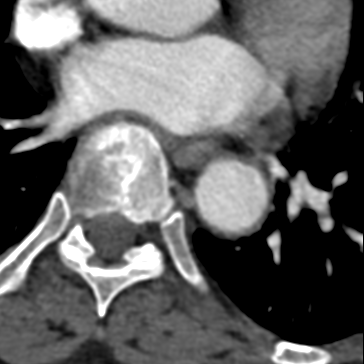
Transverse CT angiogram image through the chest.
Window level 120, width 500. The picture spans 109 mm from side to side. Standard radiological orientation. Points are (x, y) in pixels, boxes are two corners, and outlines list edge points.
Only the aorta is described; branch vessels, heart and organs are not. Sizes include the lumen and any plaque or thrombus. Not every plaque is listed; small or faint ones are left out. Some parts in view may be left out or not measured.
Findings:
Descending thoracic aorta outline (217, 159) (244, 159) (267, 182) (267, 209) (244, 232) (217, 232) (205, 225) (194, 209) (194, 182) (201, 170): single lumen, without aneurysm or stenosis, measuring 23 by 22 mm.
Summary:
No aneurysm, dissection or stenosis here.